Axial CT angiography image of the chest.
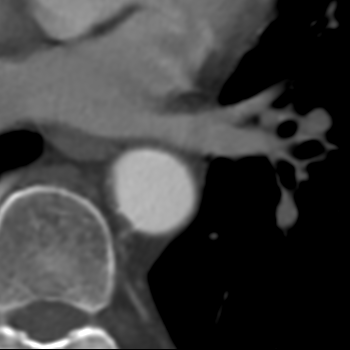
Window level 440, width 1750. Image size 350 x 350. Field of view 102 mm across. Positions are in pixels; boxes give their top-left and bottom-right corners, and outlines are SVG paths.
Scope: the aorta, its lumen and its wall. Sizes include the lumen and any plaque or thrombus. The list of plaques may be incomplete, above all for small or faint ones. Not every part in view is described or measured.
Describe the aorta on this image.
Descending aorta x1=111 y1=148 x2=195 y2=232: not aneurysmal, dissected or narrowed, about 25 mm across.